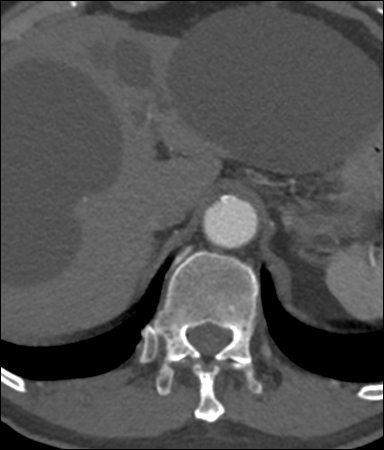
Axial CT angiography image of the aorta.
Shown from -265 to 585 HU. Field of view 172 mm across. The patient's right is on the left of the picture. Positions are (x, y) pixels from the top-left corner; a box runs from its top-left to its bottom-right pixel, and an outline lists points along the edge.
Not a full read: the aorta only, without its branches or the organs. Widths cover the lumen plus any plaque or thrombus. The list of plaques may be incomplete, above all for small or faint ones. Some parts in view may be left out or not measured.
FINDINGS
Aorta (206, 197)-(255, 246): not aneurysmal, dissected or narrowed, measuring 23 by 22 mm. Patent lumen: near 310 HU. Wall calcification: (225, 197), on the anterior side.
Summary:
No aneurysm, dissection or stenosis here. Atherosclerosis, with aortic wall calcification.